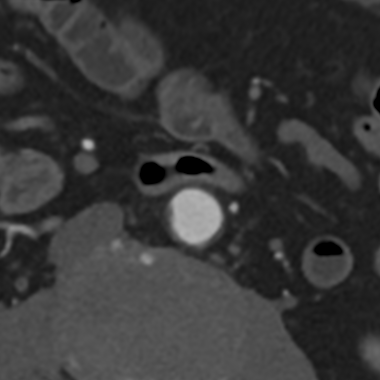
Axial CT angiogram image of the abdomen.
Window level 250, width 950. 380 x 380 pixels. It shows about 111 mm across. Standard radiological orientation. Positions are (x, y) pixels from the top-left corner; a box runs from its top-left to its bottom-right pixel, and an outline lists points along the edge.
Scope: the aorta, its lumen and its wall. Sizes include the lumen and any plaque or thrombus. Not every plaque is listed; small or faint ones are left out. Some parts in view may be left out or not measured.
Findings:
Abdominal aorta outline (183, 190) (201, 190) (218, 204) (220, 223) (206, 240) (187, 242) (173, 228) (173, 200): single lumen, without aneurysm or stenosis, 16 x 14 mm. Contrast-filled lumen: near 400 HU.
Summary:
No aneurysm, dissection or stenosis here.